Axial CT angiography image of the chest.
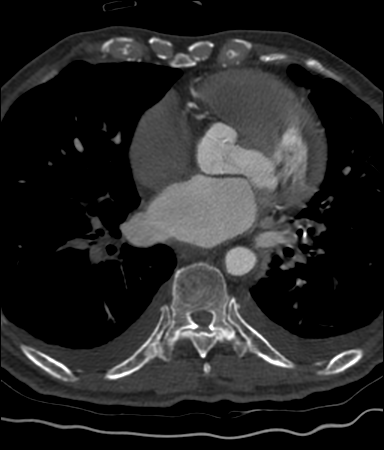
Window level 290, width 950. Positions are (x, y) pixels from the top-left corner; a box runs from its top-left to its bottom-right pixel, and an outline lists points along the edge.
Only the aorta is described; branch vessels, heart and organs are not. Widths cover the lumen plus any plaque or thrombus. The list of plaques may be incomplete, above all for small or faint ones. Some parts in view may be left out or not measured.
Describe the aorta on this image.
Descending aorta outline (236, 246) (251, 249) (257, 255) (255, 265) (243, 275) (231, 275) (225, 267) (225, 254): not aneurysmal, dissected or narrowed. Lumen: about 430 HU.